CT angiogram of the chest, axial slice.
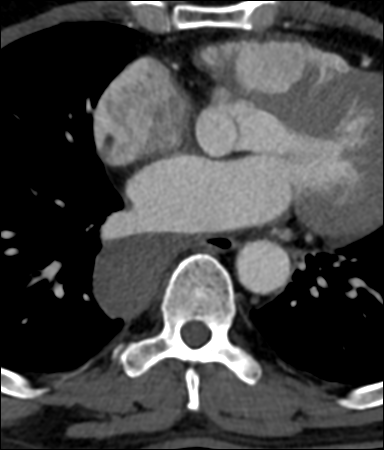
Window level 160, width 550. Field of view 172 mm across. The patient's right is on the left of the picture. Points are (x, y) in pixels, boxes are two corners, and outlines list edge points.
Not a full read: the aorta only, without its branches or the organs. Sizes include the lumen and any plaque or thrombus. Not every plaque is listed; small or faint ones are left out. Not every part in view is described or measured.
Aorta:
Descending thoracic aorta (239, 243)-(288, 291): single lumen, without aneurysm or stenosis, 23 x 22 mm. Lumen: about 240 HU.
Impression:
No aneurysm, dissection or stenosis here.